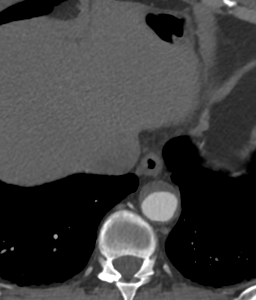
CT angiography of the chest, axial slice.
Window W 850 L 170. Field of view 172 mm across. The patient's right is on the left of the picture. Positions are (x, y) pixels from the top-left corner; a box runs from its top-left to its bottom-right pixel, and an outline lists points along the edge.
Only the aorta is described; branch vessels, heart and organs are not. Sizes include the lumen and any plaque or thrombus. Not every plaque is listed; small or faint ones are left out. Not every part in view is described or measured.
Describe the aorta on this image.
Descending thoracic aorta: (140, 181)-(178, 220)
- finding: non-enhancing thickening of the wall
- size: 28 x 26 mm
- contrast-filled lumen: (159, 206), along the posterior wall, 65% of the cross-section
- wall thickening: (154, 186), along the anterior wall, about 30 HU